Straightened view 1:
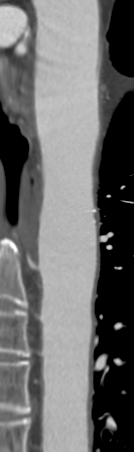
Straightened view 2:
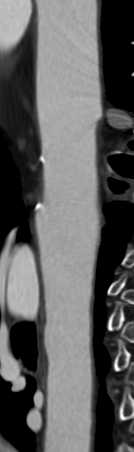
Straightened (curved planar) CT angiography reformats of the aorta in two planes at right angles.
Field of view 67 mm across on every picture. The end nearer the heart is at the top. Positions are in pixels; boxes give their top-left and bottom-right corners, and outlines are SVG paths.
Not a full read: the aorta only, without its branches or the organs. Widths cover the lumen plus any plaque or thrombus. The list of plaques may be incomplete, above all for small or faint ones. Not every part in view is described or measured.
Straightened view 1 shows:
Aorta from the ascending part to the descending thoracic part outline M35 0H96L95 71L101 84L97 86L98 129L90 164L91 202L96 207L91 215L97 220L89 299L94 344L90 451H44L42 444L44 280L36 240L45 174L34 112L40 57L34 46L39 28Z: no aneurysm, dissection or stenosis, greatest width here about 32 mm. Non-calcified wall material: (x=89, y=416); (x=90, y=377); (x=91, y=349). Wall calcification: (x=93, y=210).
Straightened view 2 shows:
Aorta from the ascending part to the descending thoracic part outline M36 0H96L101 114L93 132L97 232L88 298L93 352L91 451H44L41 436V329L47 324V301L36 214L46 193L37 103Z: not aneurysmal, dissected or narrowed, greatest width here about 31 mm. Non-calcified wall material: (x=44, y=408). Wall calcification: (x=38, y=206); (x=42, y=158).
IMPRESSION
No aneurysm, dissection or stenosis here. Atherosclerosis, with calcified and non-calcified wall material.